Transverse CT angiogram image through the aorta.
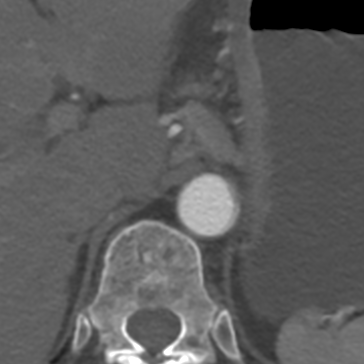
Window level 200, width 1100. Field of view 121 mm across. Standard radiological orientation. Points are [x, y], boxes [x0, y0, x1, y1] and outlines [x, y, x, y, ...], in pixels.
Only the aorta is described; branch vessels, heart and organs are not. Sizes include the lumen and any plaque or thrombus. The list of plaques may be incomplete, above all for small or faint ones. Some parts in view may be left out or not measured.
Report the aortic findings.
Aorta [179, 176, 232, 234]: single lumen, without aneurysm or stenosis, about 19 mm across.